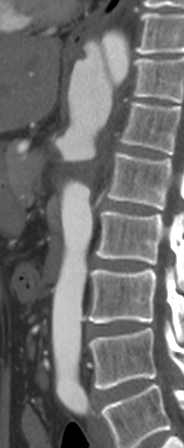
Sagittal CT angiogram reformat of the abdominal aorta.
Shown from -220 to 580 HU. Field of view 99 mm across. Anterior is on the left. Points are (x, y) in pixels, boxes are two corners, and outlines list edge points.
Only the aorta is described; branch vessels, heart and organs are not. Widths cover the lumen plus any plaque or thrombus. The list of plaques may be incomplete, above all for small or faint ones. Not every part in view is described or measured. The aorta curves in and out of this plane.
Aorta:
Aorta from the diaphragm to the abdominal part outline (110, 32) (115, 32) (125, 41) (128, 58) (127, 70) (112, 90) (106, 121) (92, 137) (93, 156) (91, 158) (79, 158) (77, 161) (68, 161) (57, 146) (57, 141) (72, 123) (68, 92) (74, 65) (78, 60) (86, 58) (86, 46) (102, 39): dissection, with two lumens, up to about 23 mm wide on this picture. True lumen: outline (110, 32) (115, 32) (124, 39) (127, 47) (127, 70) (119, 82) (113, 81) (103, 48) (103, 38). False lumen: (90, 96), about 330 HU.
Abdominal aorta outline (70, 182) (78, 182) (89, 190) (87, 199) (91, 213) (91, 234) (84, 253) (86, 273) (81, 298) (80, 350) (76, 363) (76, 380) (83, 390) (85, 399) (60, 399) (58, 396) (58, 377) (52, 336) (55, 287) (60, 278) (66, 253) (62, 223) (63, 192): no aneurysm, dissection or stenosis, greatest width here about 16 mm.
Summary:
Dissection of the aorta.